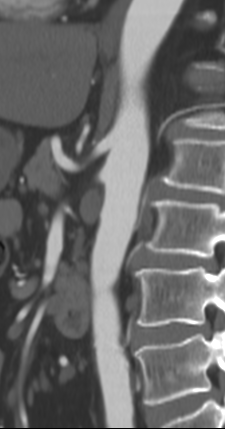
Sagittal CT angiography reformat of the abdominal aorta.
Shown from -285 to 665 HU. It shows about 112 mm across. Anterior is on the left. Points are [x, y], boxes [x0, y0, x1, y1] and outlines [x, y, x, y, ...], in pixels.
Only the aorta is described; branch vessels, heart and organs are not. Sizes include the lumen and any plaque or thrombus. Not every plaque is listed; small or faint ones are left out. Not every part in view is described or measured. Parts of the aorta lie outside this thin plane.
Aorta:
Aorta from the descending thoracic part to the abdominal part outline [132, 0, 182, 1, 139, 82, 148, 155, 134, 228, 125, 241, 118, 283, 111, 284, 118, 288, 110, 289, 126, 342, 119, 345, 126, 347, 130, 369, 133, 427, 108, 427, 92, 337, 92, 247, 106, 194, 108, 151, 102, 141, 122, 105, 122, 36]: single lumen, without aneurysm or stenosis, up to about 21 mm wide on this picture.
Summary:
No aneurysm, dissection or stenosis here.